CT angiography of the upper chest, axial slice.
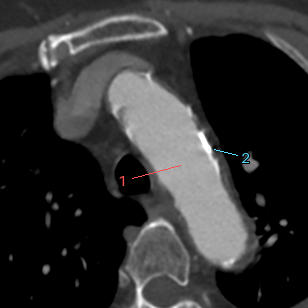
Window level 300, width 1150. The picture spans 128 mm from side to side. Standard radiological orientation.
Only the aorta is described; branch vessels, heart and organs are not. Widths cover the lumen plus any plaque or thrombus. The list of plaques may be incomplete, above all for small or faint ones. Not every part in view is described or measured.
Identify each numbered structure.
1. Patent lumen of the aortic arch.
2. Wall calcification in the aortic arch.
No aneurysm, dissection or stenosis here. Calcified plaque.